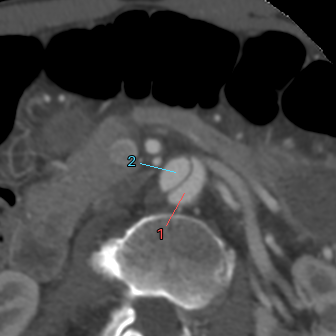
Axial CT angiogram image of the abdomen.
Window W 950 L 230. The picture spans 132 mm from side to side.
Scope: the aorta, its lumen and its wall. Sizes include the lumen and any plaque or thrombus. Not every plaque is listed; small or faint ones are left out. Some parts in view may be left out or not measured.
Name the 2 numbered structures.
1. False lumen of the abdominal aorta.
2. True lumen of the abdominal aorta.
Dissection of the abdominal aorta.